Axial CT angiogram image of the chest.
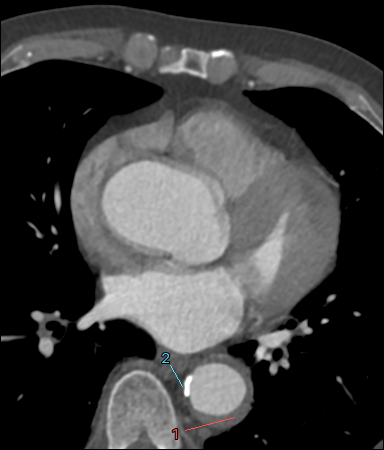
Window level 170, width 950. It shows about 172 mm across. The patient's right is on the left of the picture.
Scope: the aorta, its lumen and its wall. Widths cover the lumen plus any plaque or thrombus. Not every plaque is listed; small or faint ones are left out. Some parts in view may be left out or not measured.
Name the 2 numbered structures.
1. Non-calcified plaque or thrombus in the descending aorta.
2. Calcified plaque in the descending aorta.
Mild dilatation of the descending aorta. Atherosclerosis, with calcified and non-calcified wall material.